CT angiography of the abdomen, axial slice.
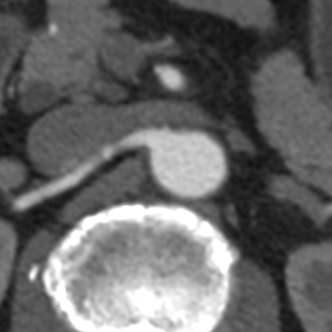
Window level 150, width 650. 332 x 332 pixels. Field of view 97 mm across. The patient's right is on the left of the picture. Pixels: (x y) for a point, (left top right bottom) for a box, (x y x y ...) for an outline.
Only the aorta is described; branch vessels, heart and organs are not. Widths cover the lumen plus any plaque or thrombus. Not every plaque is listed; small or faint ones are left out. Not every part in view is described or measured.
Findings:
Abdominal aorta outline (160 131 204 134 220 148 222 178 201 195 180 195 166 188 152 167 152 139): single lumen, without aneurysm or stenosis, measuring 22 by 18 mm.
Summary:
No aneurysm, dissection or stenosis here.